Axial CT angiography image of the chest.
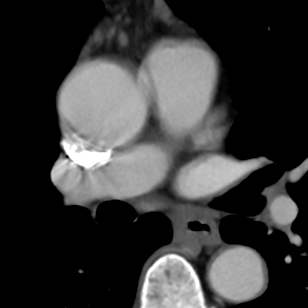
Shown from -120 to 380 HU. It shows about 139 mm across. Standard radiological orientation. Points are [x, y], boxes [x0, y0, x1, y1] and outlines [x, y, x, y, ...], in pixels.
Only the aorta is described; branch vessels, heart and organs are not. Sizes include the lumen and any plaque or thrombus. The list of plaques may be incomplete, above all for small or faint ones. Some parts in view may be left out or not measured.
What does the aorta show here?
Proximal ascending aorta [60, 63, 142, 145]: slightly wide (borderline), with no dissection or stenosis, diameter about 37 mm. Lumen: about 220 HU.
Descending aorta [206, 248, 269, 299]: no aneurysm, dissection or stenosis, measuring 28 by 23 mm. Non-calcified plaque or thrombus: outline [261, 259, 265, 259, 269, 265, 268, 281, 264, 288, 261, 288, 263, 282], on the left side, about 60 HU.